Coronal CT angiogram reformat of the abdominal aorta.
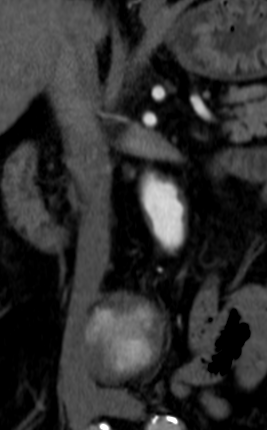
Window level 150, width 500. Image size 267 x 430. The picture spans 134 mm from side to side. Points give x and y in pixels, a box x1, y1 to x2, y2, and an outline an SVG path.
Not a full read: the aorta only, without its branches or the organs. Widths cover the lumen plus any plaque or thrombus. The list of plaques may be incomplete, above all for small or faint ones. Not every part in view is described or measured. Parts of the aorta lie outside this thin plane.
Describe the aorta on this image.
Abdominal aorta x1=139 y1=171 x2=190 y2=248: no aneurysm, dissection or stenosis, greatest width here about 20 mm. Patent lumen: outline M148 174H153L163 183L175 186L176 197L183 206L182 239L179 245L173 248L165 247L155 235L152 221L144 207L143 186Z. Non-calcified wall material: outline M156 173L173 178L176 184L159 180L156 178Z; (x=180, y=192); (x=185, y=230).
Abdominal aorta x1=79 y1=296 x2=163 y2=380: aneurysmal, cut off-center by this plane. Patent lumen: (x=130, y=351). Non-calcified wall material: (x=97, y=354), about 40 HU.